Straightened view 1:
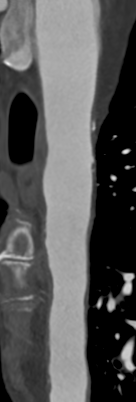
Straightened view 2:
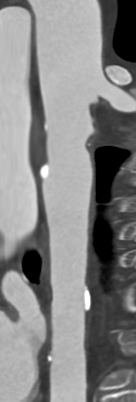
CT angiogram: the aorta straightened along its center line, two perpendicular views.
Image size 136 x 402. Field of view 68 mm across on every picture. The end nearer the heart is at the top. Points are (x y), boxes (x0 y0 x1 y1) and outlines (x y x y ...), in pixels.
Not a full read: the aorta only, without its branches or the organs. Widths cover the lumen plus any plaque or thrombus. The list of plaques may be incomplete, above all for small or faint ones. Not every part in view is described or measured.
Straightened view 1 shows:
Aorta from the ascending part to the descending thoracic part outline (34 0 98 0 100 7 101 45 91 111 95 127 90 135 95 169 87 229 87 286 83 300 88 376 86 401 50 401 49 398 48 319 53 289 44 243 46 205 42 178 47 144 43 97 30 35): no aneurysm, dissection or stenosis, up to about 34 mm wide on this picture.
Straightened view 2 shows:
Aorta from the ascending part to the descending thoracic part outline (27 0 98 0 100 8 101 65 108 83 91 109 86 401 49 399 52 297 41 187 46 134 35 16): single lumen, without aneurysm or stenosis, up to about 34 mm wide on this picture. Wall calcification: (45 169); (87 301).
IMPRESSION
No aneurysm, dissection or stenosis here. Atherosclerosis, with aortic wall calcification.